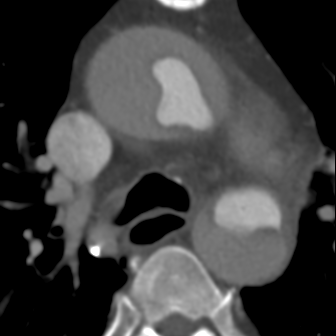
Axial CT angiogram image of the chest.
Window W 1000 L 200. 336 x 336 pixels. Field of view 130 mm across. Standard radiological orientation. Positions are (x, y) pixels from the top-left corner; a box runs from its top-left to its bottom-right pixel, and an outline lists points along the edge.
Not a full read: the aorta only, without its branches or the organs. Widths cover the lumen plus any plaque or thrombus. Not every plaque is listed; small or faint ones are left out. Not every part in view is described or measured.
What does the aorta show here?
Ascending aorta (90, 29)-(226, 137): dissection, with two lumens, short axis about 42 mm (oblique cut). True lumen: outline (164, 49) (182, 53) (196, 65) (198, 81) (205, 83) (208, 93) (202, 97) (218, 110) (208, 130) (175, 125) (163, 132) (155, 120) (150, 120) (156, 92) (145, 66) (152, 64) (155, 52) (165, 56), on the left side, near 380 HU. False lumen: (119, 85), around most of the circumference, about 140 HU.
Descending aorta (194, 186)-(293, 281): dissection, with two lumens, 40 x 37 mm. True lumen: outline (248, 186) (263, 188) (276, 199) (281, 207) (280, 229) (266, 226) (258, 229) (255, 234) (260, 235) (260, 239) (242, 238) (231, 231) (228, 235) (218, 234) (217, 229) (211, 228) (214, 224) (212, 207) (215, 200) (219, 200) (227, 190) (246, 190), along the anterior wall, about 370 HU. False lumen: (247, 260), on the posterior side, near 140 HU. Non-calcified wall material: outline (283, 215) (287, 220) (285, 235) (282, 238) (264, 237) (262, 230) (265, 227) (278, 232) (281, 230), on the left side, about 80 HU.
The ascending aorta is involved: Stanford type A.